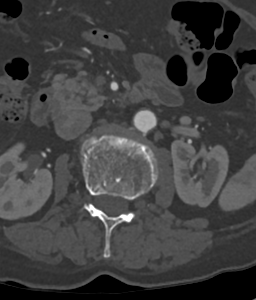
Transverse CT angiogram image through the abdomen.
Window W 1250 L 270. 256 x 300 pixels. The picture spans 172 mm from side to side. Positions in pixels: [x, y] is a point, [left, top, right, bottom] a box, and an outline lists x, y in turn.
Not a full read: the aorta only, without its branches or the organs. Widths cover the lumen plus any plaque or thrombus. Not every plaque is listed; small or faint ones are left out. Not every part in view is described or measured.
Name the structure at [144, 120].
Lumen of the abdominal aorta.
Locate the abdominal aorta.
Outline [141, 111, 150, 112, 155, 119, 155, 124, 147, 130, 141, 130, 135, 125, 135, 117].
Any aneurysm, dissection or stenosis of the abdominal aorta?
Not aneurysmal, dissected or narrowed.
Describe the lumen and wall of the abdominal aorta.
Lumen: near 450 HU.
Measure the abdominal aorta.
14 x 13 mm.